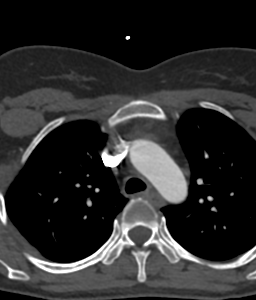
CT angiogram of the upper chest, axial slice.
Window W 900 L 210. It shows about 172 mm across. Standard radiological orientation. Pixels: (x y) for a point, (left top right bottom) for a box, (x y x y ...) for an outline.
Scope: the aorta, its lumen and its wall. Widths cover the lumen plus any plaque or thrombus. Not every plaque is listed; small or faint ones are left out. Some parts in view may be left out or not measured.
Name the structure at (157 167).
Contrast-filled lumen of the aortic arch.
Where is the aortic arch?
Outline (136 140 145 140 156 144 178 167 186 183 186 193 181 200 170 201 166 199 136 168 127 152 127 145).
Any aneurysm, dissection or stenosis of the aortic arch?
Not aneurysmal, dissected or narrowed.
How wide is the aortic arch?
Cut lengthwise, about 21 mm wide.
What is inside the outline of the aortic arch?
Contrast-filled lumen: near 410 HU.